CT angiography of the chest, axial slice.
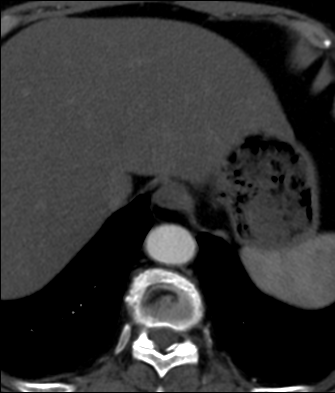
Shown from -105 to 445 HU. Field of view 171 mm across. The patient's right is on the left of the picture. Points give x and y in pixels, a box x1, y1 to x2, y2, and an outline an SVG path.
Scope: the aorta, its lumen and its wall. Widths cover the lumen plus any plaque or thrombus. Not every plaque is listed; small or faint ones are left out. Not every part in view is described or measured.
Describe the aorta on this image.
Descending thoracic aorta x1=147 y1=225 x2=194 y2=264: single lumen, without aneurysm or stenosis, measuring 25 by 20 mm. Lumen: about 260 HU.